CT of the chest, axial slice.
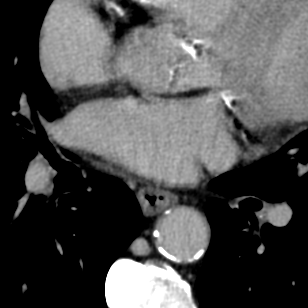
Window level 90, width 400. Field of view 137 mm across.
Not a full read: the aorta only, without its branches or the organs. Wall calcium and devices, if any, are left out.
Aortic parts shown: proximal ascending aorta and descending thoracic aorta.
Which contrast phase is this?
Venous phase. The aortic blood measures about 130 HU.
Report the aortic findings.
No significant aortic disease.